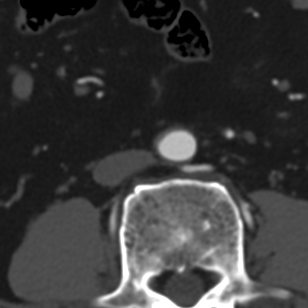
CT angiogram of the abdomen, axial slice.
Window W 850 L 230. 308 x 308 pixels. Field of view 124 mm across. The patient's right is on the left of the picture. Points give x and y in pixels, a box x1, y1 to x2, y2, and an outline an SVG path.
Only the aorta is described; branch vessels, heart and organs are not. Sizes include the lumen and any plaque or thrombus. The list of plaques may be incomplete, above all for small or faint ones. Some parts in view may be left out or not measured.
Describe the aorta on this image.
Abdominal aorta x1=159 y1=131 x2=195 y2=160: single lumen, without aneurysm or stenosis, about 12 mm wide, cut at a slant.